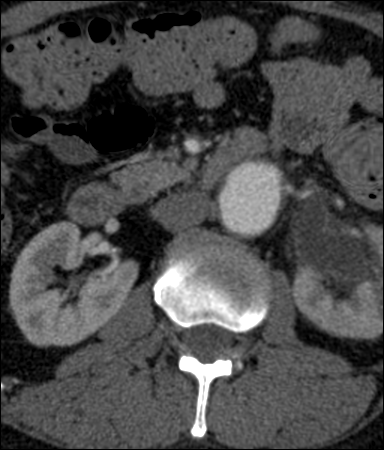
Axial CT angiogram image of the abdomen.
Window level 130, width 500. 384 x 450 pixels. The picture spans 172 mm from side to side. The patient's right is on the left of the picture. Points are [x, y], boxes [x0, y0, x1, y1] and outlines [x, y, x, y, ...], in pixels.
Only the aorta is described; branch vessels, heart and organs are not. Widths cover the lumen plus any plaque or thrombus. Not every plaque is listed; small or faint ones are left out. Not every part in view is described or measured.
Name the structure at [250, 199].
Patent lumen of the abdominal aorta.
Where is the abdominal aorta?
[221, 164, 279, 233].
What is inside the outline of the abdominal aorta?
Patent lumen: near 210 HU.
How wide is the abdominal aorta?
Short axis about 26 mm (oblique cut).
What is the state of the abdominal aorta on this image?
Mildly dilated; no dissection or stenosis.